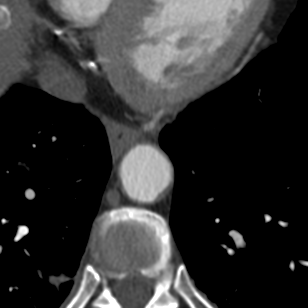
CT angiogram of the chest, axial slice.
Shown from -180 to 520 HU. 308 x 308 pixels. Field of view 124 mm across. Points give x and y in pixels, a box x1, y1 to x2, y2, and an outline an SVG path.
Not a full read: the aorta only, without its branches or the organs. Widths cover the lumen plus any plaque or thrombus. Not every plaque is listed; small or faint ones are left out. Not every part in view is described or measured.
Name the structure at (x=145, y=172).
Lumen of the descending thoracic aorta.
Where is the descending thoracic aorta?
x1=121 y1=144 x2=170 y2=202.
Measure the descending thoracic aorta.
Measuring 23 by 20 mm.
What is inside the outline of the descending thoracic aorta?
Lumen: about 330 HU.
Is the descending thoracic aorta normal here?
No aneurysm, dissection or stenosis.